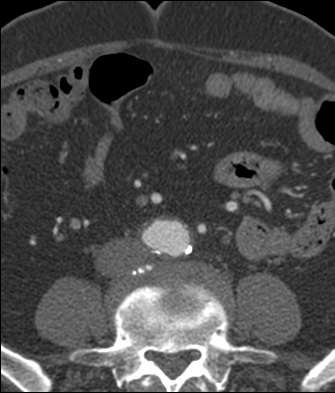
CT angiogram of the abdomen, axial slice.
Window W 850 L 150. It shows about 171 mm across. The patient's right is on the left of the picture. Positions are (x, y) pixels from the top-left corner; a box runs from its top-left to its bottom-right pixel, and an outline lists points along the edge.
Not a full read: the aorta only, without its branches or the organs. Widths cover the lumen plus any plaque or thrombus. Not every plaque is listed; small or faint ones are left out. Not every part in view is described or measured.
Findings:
Abdominal aorta (143, 216)-(190, 258): single lumen, without aneurysm or stenosis, diameter about 24 mm. Contrast-filled lumen: outline (156, 220) (177, 221) (188, 232) (188, 244) (182, 253) (173, 256) (152, 248) (144, 242) (144, 231) (150, 229). Non-calcified wall material: (165, 255), on the posterior side; (169, 218), on the anterior side. Wall calcification: (158, 252), along the right posterior wall; (189, 249), on the left posterior side.
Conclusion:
No aneurysm, dissection or stenosis here. Calcified and non-calcified wall material.